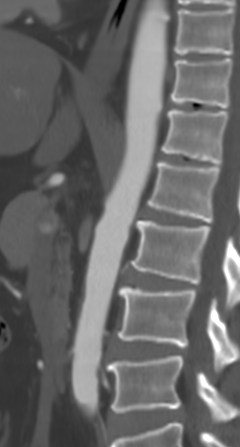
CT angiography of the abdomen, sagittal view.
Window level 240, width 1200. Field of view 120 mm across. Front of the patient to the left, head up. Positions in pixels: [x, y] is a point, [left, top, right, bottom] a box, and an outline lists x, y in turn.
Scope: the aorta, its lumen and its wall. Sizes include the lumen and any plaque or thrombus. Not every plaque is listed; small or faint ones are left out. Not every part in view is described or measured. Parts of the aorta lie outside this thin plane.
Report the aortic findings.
Aorta from the descending thoracic part to the abdominal part outline [148, 0, 163, 0, 168, 16, 162, 110, 156, 125, 152, 163, 128, 232, 104, 322, 96, 410, 76, 400, 72, 392, 72, 343, 85, 295, 85, 276, 96, 224, 104, 212, 105, 199, 124, 155, 129, 69, 139, 21]: not aneurysmal, dissected or narrowed, only partly in this plane.